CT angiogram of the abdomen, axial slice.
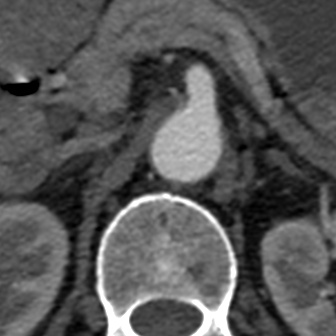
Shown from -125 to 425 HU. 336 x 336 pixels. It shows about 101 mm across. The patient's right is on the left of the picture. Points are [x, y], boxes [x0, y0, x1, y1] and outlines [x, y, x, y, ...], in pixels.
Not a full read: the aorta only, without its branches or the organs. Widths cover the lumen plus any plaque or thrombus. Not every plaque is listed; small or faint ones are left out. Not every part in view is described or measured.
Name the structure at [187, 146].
Contrast-filled lumen of the abdominal aorta.
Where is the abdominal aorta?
[153, 96, 219, 180].
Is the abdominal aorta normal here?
Not aneurysmal, dissected or narrowed.
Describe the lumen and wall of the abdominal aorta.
Contrast-filled lumen: near 260 HU.
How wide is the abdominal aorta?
About 19 mm wide, cut at a slant.